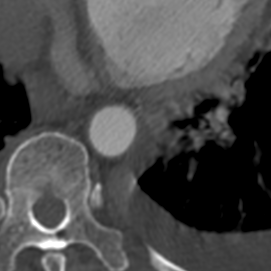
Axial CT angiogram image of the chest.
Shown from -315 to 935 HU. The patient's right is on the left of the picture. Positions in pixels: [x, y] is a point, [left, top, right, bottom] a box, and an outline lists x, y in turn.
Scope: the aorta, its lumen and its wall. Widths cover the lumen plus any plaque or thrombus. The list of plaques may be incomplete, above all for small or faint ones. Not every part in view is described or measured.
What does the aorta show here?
Descending thoracic aorta outline [106, 105, 123, 105, 137, 117, 135, 138, 118, 157, 99, 154, 88, 138, 92, 115]: single lumen, without aneurysm or stenosis.